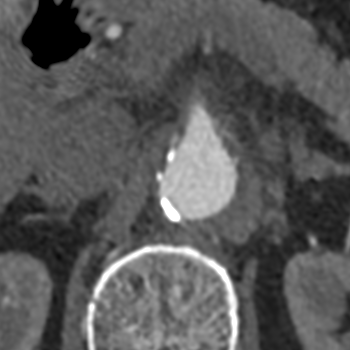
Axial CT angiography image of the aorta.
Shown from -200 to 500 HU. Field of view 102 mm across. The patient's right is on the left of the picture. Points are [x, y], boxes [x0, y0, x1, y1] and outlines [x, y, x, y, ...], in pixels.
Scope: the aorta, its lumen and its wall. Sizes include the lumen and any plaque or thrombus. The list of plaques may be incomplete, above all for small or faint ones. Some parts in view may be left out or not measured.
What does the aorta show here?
[{"segment": "aorta", "location": "outline [177, 133, 215, 135, 227, 152, 234, 166, 234, 193, 217, 212, 184, 219, 159, 191, 159, 174, 166, 167, 170, 140]", "finding": "single lumen, without aneurysm or stenosis", "size": "about 24 mm across", "calcified plaque": "[159, 176], along the right wall; [170, 156], on the right anterior side"}]